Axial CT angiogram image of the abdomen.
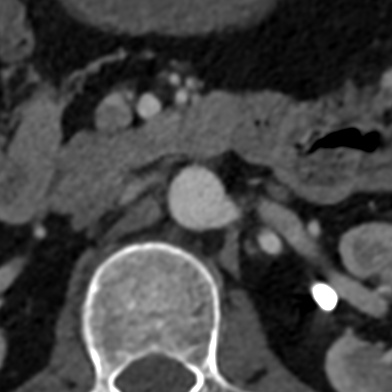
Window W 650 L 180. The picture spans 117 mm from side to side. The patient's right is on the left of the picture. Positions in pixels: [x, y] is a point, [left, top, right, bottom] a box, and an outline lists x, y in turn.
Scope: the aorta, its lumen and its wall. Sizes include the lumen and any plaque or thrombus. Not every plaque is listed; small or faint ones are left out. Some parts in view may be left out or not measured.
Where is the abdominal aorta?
Outline [187, 169, 208, 171, 219, 182, 230, 205, 230, 219, 225, 224, 187, 226, 173, 214, 171, 185].
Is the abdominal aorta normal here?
No aneurysm, dissection or stenosis.
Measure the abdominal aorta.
Measuring 20 by 16 mm.
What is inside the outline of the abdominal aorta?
Lumen: near 260 HU.